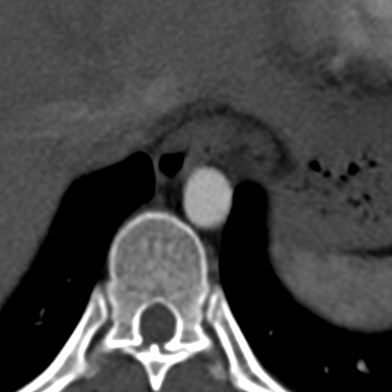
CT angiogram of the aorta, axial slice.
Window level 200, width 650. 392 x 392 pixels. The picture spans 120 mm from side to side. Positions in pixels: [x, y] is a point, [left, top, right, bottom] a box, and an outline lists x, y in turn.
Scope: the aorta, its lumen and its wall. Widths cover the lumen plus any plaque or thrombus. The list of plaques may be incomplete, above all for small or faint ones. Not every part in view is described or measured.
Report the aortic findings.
Aorta outline [201, 169, 216, 171, 230, 191, 228, 209, 208, 225, 199, 225, 185, 209, 188, 182]: unremarkable, measuring 17 by 14 mm. Contrast-filled lumen: about 300 HU.